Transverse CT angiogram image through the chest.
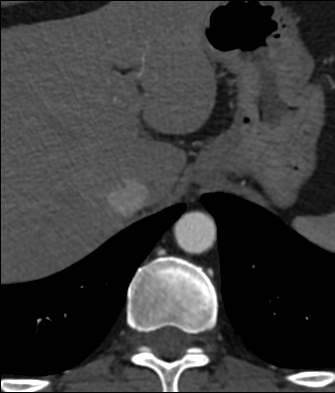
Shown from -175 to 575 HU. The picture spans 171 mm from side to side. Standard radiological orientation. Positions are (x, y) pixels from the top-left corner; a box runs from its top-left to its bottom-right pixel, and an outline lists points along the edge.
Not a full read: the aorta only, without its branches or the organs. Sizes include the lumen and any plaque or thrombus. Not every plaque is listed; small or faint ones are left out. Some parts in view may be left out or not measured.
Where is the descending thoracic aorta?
Outline (188, 214) (205, 215) (214, 226) (214, 239) (199, 252) (187, 251) (177, 239) (176, 226).
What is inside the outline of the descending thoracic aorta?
Patent lumen: near 300 HU.
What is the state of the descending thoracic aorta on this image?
Not aneurysmal, dissected or narrowed.
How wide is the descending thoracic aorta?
Diameter about 20 mm.